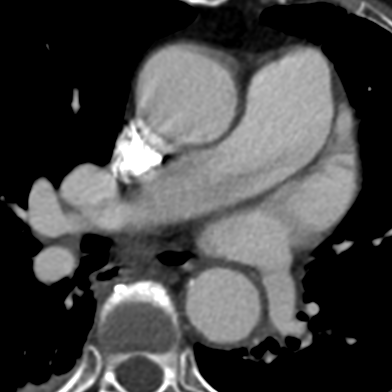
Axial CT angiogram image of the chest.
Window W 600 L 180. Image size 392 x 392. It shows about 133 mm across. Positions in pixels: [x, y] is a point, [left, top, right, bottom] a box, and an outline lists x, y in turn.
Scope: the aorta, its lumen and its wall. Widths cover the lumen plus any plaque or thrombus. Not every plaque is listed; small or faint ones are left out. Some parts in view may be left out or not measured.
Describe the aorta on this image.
[{"segment": "proximal ascending aorta", "location": "[194, 73]", "finding": "no dissection or stenosis seen"},
{"segment": "descending thoracic aorta", "location": "[182, 266, 260, 342]", "finding": "no aneurysm, dissection or stenosis", "size": "27 x 26 mm", "patent lumen": "about 250 HU"}]